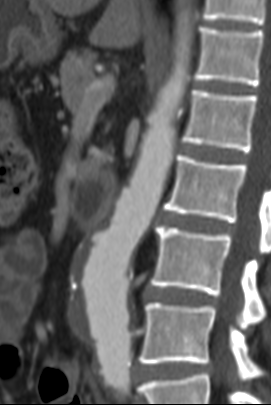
CT angiography of the abdomen, sagittal view.
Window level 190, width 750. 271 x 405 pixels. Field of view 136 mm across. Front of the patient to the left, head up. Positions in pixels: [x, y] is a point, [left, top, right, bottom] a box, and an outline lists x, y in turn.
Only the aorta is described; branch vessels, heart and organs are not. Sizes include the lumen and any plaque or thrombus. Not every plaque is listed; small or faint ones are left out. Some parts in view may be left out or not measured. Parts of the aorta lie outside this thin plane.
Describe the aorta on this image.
Aorta from the diaphragm to the abdominal part outline [178, 63, 184, 64, 185, 71, 182, 86, 185, 106, 177, 118, 178, 129, 173, 133, 177, 136, 178, 149, 171, 151, 169, 179, 163, 184, 154, 214, 139, 237, 115, 217, 116, 203, 137, 167, 140, 143, 147, 134, 149, 123, 145, 121, 148, 113]: no aneurysm, dissection or stenosis, up to about 18 mm wide on this picture. Non-calcified plaque or thrombus: [174, 122]; [176, 146]; [182, 101].
Abdominal aorta [68, 215, 138, 372]: aneurysmal, up to about 30 mm wide on this picture. Lumen: [106, 286], about 320 HU. Non-calcified plaque or thrombus: outline [80, 286, 83, 288, 90, 335, 95, 341, 94, 345, 90, 343, 85, 334, 81, 334, 76, 329, 72, 322, 73, 318, 69, 316, 71, 308, 69, 303, 73, 297, 73, 293, 69, 291]; outline [90, 230, 95, 231, 91, 235, 94, 244, 83, 268, 83, 277, 78, 282, 71, 271, 73, 258, 77, 248, 81, 247, 84, 235, 88, 235]; outline [128, 296, 132, 298, 134, 313, 131, 319, 134, 324, 130, 329, 127, 327, 130, 318, 127, 309]. Wall calcification: [74, 286].